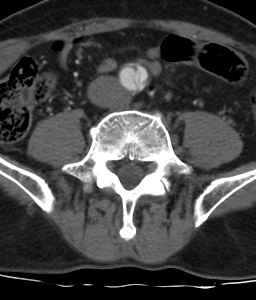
CT angiography of the abdomen, axial slice.
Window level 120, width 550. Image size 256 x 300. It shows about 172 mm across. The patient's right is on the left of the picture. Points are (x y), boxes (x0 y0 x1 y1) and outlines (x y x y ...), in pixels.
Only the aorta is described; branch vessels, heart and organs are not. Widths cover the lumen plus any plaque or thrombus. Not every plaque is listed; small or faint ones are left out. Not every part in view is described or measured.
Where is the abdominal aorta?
(121 66 146 89).
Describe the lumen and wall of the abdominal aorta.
True lumen: outline (127 67 133 69 137 76 137 81 133 80 136 87 135 89 129 89 121 82 121 71), on the right side. False lumen: (141 73), along the left wall, near 250 HU.
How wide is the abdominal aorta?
Diameter about 17 mm.
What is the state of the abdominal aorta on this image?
Dissection, with two lumens.